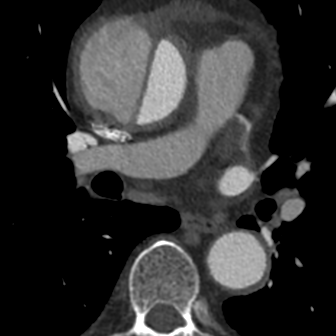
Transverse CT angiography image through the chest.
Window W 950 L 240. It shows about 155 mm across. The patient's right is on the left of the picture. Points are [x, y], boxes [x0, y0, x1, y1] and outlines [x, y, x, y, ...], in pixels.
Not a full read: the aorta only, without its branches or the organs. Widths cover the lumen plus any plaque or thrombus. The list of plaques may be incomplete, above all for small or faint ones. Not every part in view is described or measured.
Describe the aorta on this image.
Ascending aorta [80, 21, 188, 123]: dissected, with a true and a false lumen, measuring 53 by 44 mm. True lumen: outline [162, 39, 168, 39, 177, 47, 179, 56, 188, 66, 184, 94, 179, 100, 177, 110, 171, 116, 152, 123, 136, 123, 137, 107, 147, 87, 154, 49], on the left side. False lumen: outline [119, 21, 130, 21, 139, 27, 146, 33, 151, 44, 140, 81, 138, 99, 135, 101, 135, 117, 128, 122, 120, 122, 110, 112, 93, 107, 82, 90, 80, 79, 80, 57, 88, 40, 105, 24], on the right side, about 270 HU.
Descending aorta [208, 232, 265, 287]: no aneurysm, dissection or stenosis, about 27 mm across.
Stanford type A dissection, since it involves the ascending aorta.